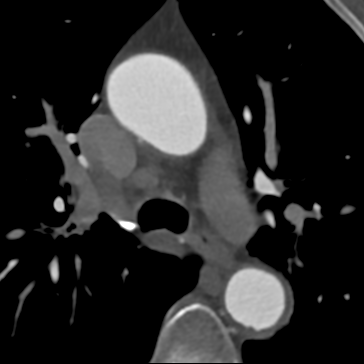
Axial CT angiogram image of the chest.
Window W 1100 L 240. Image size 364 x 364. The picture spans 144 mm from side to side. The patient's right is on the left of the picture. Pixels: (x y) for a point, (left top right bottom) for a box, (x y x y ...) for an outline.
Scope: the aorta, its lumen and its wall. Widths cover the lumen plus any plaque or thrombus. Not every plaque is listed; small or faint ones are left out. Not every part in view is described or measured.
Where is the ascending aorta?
(107 52 207 156).
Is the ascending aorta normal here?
No dissection or stenosis seen; the true width is hard to judge on this cut.
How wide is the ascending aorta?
About 34 mm wide, cut at a slant.
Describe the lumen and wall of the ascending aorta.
Contrast-filled lumen: near 550 HU.
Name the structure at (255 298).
Contrast-filled lumen of the descending aorta.
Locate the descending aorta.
(224 267 285 334).
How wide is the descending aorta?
Measuring 27 by 24 mm.
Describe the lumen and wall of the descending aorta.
Contrast-filled lumen: near 500 HU. Non-calcified wall material: (248 331), on the posterior side.
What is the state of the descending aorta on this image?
Not aneurysmal, dissected or narrowed.